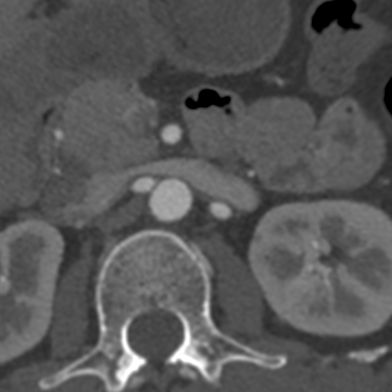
CT angiography of the abdomen, axial slice.
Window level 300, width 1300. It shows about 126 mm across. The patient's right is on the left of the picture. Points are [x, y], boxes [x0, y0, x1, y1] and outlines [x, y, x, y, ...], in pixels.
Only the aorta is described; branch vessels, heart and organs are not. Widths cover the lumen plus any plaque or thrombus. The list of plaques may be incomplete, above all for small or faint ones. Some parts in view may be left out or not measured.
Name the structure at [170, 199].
Lumen of the abdominal aorta.
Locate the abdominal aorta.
[151, 180, 191, 220].
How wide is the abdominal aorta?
14 x 13 mm.
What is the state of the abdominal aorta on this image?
Unremarkable.
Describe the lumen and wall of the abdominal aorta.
Lumen: about 470 HU.